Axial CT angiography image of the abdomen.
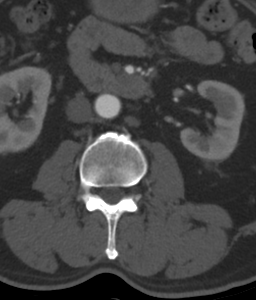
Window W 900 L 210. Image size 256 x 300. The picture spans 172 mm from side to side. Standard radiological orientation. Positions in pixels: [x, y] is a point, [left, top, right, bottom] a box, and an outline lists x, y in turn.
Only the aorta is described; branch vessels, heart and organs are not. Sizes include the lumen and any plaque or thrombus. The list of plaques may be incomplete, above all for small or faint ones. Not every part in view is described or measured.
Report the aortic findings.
[{"segment": "abdominal aorta", "location": "[96, 95, 118, 116]", "finding": "single lumen, without aneurysm or stenosis", "size": "measuring 16 by 15 mm"}]